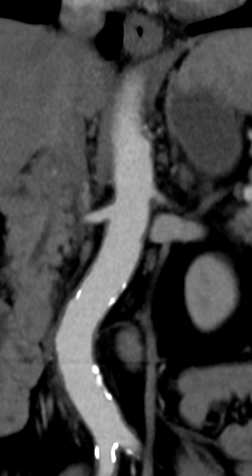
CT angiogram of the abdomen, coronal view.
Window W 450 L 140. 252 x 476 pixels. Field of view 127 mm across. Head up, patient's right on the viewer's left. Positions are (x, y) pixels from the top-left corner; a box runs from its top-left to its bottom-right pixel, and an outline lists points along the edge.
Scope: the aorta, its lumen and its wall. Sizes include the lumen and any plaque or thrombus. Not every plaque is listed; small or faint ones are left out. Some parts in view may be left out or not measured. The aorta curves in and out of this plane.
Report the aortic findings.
Abdominal aorta outline (124, 106) (135, 106) (131, 120) (150, 132) (154, 194) (139, 243) (142, 261) (92, 328) (90, 359) (115, 411) (134, 430) (95, 436) (57, 373) (56, 337) (73, 288) (85, 282) (81, 278) (89, 261) (100, 256) (103, 230) (111, 224) (107, 208) (117, 197) (115, 136): single lumen, without aneurysm or stenosis, only partly in this plane. Non-calcified plaque or thrombus: (126, 425); (143, 133). Wall calcification: (78, 294); (95, 369); (108, 396); (112, 300).